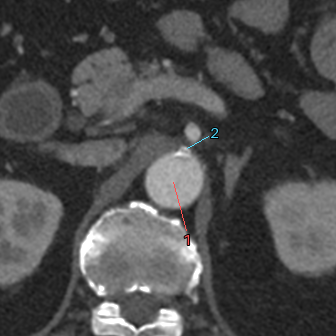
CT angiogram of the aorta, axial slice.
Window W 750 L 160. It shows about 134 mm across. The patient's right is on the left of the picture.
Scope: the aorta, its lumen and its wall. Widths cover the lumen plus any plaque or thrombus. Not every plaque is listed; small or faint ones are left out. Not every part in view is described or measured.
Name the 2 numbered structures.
1. Lumen of the aorta.
2. Wall calcification in the aorta.
No aneurysm, dissection or stenosis here. Atherosclerosis, with aortic wall calcification.